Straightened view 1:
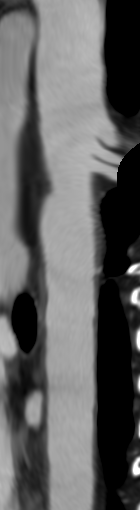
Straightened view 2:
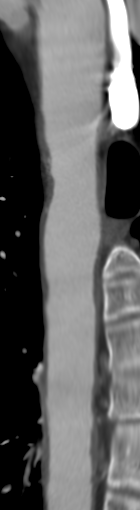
Straightened (curved planar) CT angiogram reformats of the aorta in two planes at right angles.
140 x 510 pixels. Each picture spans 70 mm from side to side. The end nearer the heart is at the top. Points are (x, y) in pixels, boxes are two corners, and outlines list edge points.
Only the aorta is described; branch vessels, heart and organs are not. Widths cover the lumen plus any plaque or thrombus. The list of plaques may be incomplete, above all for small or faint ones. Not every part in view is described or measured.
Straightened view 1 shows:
Aorta from the ascending part to the descending thoracic part (36, 0)-(120, 509): single lumen, without aneurysm or stenosis, greatest width here about 33 mm. Non-calcified plaque or thrombus: (46, 294); outline (91, 205) (100, 215) (98, 229) (101, 237) (98, 242) (100, 243) (98, 251) (94, 250) (93, 244) (92, 223) (94, 220) (90, 216) (92, 211) (89, 206).
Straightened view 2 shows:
Aorta from the ascending part to the descending thoracic part (38, 0)-(104, 509): no aneurysm, dissection or stenosis, greatest width here about 32 mm. Non-calcified plaque or thrombus: (46, 160); (46, 323).
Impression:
No aneurysm, dissection or stenosis here. Atherosclerosis, with non-calcified plaque or thrombus.